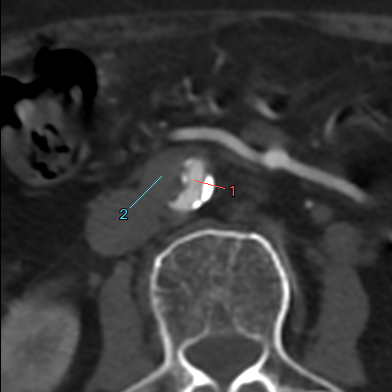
CT angiography of the abdomen, axial slice.
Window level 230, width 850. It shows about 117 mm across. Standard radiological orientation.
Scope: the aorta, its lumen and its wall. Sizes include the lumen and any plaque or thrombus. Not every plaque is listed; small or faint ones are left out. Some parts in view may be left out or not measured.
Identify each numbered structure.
1. True lumen of the abdominal aorta.
2. False lumen of the abdominal aorta.
Dissection of the abdominal aorta.